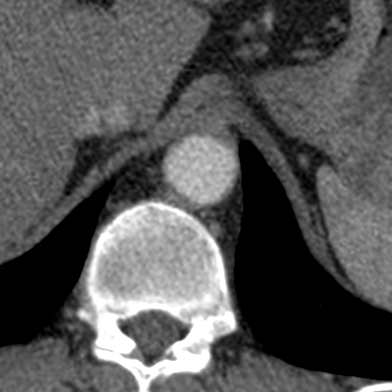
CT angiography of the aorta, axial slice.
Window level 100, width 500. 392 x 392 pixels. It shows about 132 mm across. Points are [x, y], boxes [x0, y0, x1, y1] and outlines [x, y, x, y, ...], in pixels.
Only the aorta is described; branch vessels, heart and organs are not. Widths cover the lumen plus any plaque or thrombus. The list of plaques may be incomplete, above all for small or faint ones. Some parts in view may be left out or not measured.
Findings:
Aorta [163, 127, 247, 211]: single lumen, without aneurysm or stenosis, measuring 29 by 29 mm. Contrast-filled lumen: outline [205, 134, 233, 149, 237, 167, 231, 186, 220, 199, 198, 205, 190, 203, 165, 179, 164, 166, 172, 146, 185, 137, 203, 137].
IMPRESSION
No aneurysm, dissection or stenosis here.